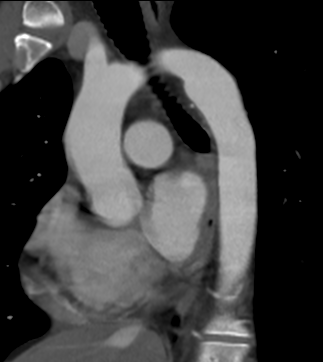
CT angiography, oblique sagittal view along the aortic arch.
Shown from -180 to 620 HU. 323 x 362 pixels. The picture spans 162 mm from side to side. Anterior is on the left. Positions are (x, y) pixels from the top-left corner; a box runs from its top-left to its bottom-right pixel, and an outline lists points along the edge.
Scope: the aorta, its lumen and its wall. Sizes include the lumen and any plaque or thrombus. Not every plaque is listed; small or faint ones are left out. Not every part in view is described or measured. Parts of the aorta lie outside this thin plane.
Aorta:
Ascending aorta (66, 63)-(143, 225): single lumen, without aneurysm or stenosis, up to about 26 mm wide on this picture.
Aorta from the arch to the descending thoracic part outline (165, 50) (203, 54) (227, 72) (252, 133) (255, 204) (252, 242) (242, 274) (226, 289) (222, 289) (220, 271) (218, 145) (204, 114) (186, 93) (184, 80) (159, 64) (159, 54): not aneurysmal, dissected or narrowed, up to about 22 mm wide on this picture.
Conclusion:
No aneurysm, dissection or stenosis here.